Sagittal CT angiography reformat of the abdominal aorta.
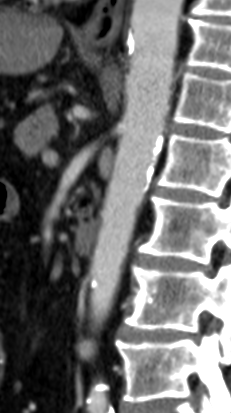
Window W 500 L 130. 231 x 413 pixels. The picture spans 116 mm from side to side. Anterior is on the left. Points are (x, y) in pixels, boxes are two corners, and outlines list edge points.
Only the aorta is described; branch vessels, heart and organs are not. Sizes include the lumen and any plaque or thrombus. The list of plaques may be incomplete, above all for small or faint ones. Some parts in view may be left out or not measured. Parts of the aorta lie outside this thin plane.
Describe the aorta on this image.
Aorta from the descending thoracic part to the abdominal part outline (130, 0) (181, 0) (178, 39) (172, 57) (171, 94) (164, 116) (162, 146) (140, 201) (140, 209) (135, 211) (127, 251) (108, 309) (102, 317) (96, 317) (90, 279) (102, 224) (101, 211) (121, 139) (117, 136) (128, 102) (125, 76) (130, 70) (131, 56) (124, 33): not aneurysmal, dissected or narrowed, greatest width here about 26 mm. Non-calcified wall material: (130, 10). Calcified plaque: (94, 284); (131, 44); (150, 171).